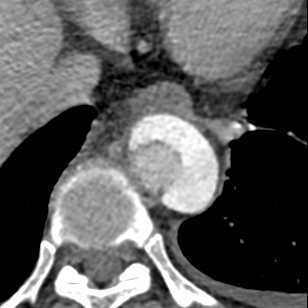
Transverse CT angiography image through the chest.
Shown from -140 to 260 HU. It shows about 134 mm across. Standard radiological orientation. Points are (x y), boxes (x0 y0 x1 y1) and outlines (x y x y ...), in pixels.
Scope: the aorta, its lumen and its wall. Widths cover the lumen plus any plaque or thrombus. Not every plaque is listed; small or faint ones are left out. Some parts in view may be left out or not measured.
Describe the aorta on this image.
Descending thoracic aorta: (129 114 217 212)
- finding: dissection
- size: about 33 mm wide, cut at a slant
- true lumen: outline (152 145 168 145 174 149 173 153 177 156 176 173 167 185 160 185 154 192 143 184 147 180 133 171 137 166 134 162 138 150), on the right side, about 140 HU
- false lumen: (194 180), near 210 HU